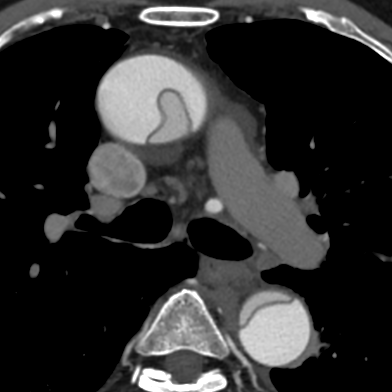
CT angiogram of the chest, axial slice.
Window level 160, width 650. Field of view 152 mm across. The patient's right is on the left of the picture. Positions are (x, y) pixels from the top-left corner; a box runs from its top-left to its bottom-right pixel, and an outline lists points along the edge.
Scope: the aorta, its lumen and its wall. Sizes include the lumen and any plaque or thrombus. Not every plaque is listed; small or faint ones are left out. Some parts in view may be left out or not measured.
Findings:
Ascending aorta outline (137, 56) (173, 59) (184, 66) (203, 87) (205, 115) (194, 131) (167, 141) (133, 143) (114, 134) (105, 125) (98, 109) (98, 88) (117, 63): dissected, with a true and a false lumen, about 34 mm wide, cut at a slant. True lumen: outline (164, 92) (175, 94) (184, 103) (187, 131) (167, 141) (151, 141) (150, 138) (164, 126) (162, 117) (166, 111) (161, 107), on the left posterior side, near 250 HU. False lumen: (128, 99), about 340 HU.
Descending aorta outline (257, 293) (281, 293) (301, 303) (310, 326) (317, 334) (317, 348) (310, 357) (296, 364) (268, 364) (256, 359) (242, 345) (240, 312): dissection, measuring 32 by 27 mm. True lumen: outline (257, 293) (281, 293) (288, 299) (258, 305) (244, 324) (240, 324) (240, 312), on the right anterior side. False lumen: outline (294, 300) (301, 303) (307, 314) (310, 326) (308, 342) (293, 359) (286, 362) (268, 364) (256, 359) (242, 345) (240, 329) (264, 305) (291, 303), near 360 HU. Non-calcified wall material: (310, 349), on the left posterior side.
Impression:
Dissection of the ascending aorta and descending aorta. Stanford type A dissection, since it involves the ascending aorta.